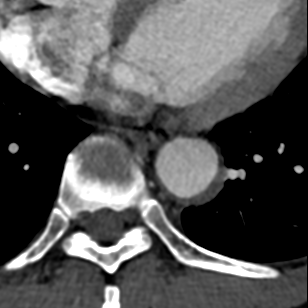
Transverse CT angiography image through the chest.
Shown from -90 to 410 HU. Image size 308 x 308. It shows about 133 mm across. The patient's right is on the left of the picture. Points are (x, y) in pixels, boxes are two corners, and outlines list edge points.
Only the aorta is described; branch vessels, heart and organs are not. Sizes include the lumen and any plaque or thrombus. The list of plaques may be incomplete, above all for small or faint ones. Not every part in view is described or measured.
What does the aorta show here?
Descending thoracic aorta: (157, 140)-(224, 204)
- finding: not aneurysmal, dissected or narrowed
- size: 30 x 27 mm
- patent lumen: (186, 167)
- non-calcified plaque or thrombus: outline (220, 161) (224, 169) (223, 182) (212, 198) (196, 204) (177, 199) (203, 191) (216, 175), on the left posterior side